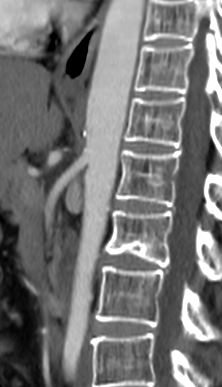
Sagittal CT angiogram reformat of the abdominal aorta.
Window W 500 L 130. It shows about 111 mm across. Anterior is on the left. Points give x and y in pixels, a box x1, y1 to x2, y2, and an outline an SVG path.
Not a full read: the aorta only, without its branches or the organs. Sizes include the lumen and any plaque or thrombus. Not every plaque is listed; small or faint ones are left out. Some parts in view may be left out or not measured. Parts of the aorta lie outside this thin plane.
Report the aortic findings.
Aorta from the descending thoracic part to the abdominal part: outline M113 0L146 2L142 4L140 14L115 175L107 199L108 210L104 214L102 234L92 261L83 337L80 343H70L66 334L84 232L85 176L89 168L85 150L88 101L105 19Z
- finding: no aneurysm, dissection or stenosis
- size: up to about 19 mm wide on this picture